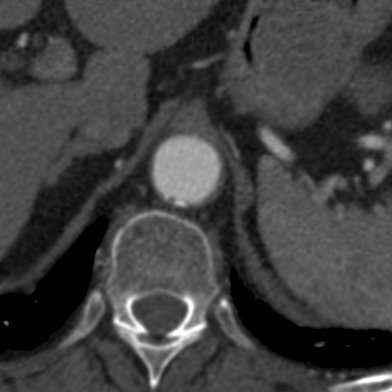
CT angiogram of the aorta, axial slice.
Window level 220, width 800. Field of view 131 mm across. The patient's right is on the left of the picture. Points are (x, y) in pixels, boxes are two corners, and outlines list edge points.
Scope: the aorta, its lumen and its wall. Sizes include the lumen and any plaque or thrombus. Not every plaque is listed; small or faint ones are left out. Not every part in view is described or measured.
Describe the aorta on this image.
[{"segment": "aorta", "location": "(154, 138)-(221, 205)", "finding": "not aneurysmal, dissected or narrowed", "size": "23 x 23 mm"}]